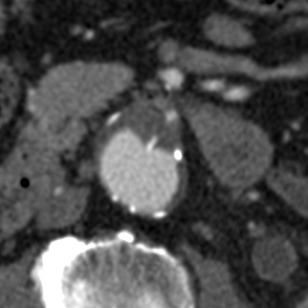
CT angiogram of the abdomen, axial slice.
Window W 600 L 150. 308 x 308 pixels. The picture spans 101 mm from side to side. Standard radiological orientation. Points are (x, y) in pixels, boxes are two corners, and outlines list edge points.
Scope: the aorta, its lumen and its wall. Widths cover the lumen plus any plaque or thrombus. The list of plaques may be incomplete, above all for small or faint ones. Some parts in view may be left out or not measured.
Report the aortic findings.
[{"segment": "abdominal aorta", "location": "(98, 99)-(185, 217)", "finding": "aneurysmal", "size": "short axis about 29 mm (oblique cut)", "patent lumen": "outline (121, 132) (135, 136) (148, 159) (154, 150) (170, 154) (173, 159) (177, 175) (175, 188) (159, 205) (158, 211) (147, 206) (138, 209) (124, 202) (109, 188) (103, 176) (103, 154), on the posterior side, near 270 HU", "non-calcified plaque or thrombus": "(139, 119), on the anterior side; (174, 200), on the left posterior side; (181, 171), on the left side", "calcified plaque": "(132, 208), on the posterior side; (160, 214), on the posterior side; (178, 155), along the left wall"}]